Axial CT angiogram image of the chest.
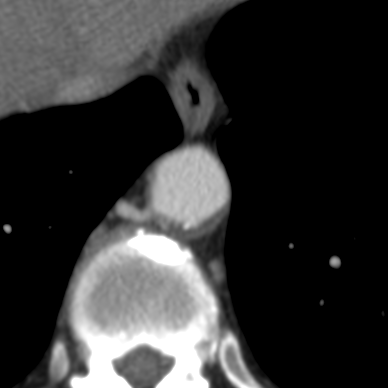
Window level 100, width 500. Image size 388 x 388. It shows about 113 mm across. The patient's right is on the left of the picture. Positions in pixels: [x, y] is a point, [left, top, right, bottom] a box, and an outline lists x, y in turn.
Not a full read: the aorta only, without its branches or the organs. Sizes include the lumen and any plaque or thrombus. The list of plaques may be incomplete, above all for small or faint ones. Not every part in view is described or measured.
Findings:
Descending thoracic aorta [141, 149, 227, 236]: not aneurysmal, dissected or narrowed, measuring 26 by 25 mm. Contrast-filled lumen: outline [185, 149, 206, 152, 225, 180, 225, 200, 197, 224, 162, 215, 153, 203, 159, 166], near 210 HU. Non-calcified plaque or thrombus: [168, 223], along the right posterior wall; [208, 224], on the left posterior side.
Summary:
No aneurysm, dissection or stenosis here. Atherosclerosis, with non-calcified plaque or thrombus.